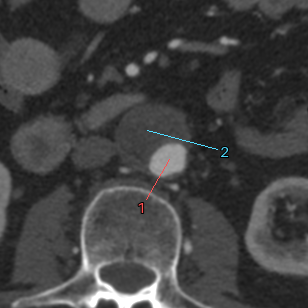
Transverse CT angiogram image through the abdomen.
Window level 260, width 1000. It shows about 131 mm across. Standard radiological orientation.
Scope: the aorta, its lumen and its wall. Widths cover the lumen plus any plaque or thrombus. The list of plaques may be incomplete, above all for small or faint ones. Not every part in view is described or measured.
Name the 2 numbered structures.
1. True lumen of the abdominal aorta.
2. False lumen of the abdominal aorta.
Dissection of the abdominal aorta.